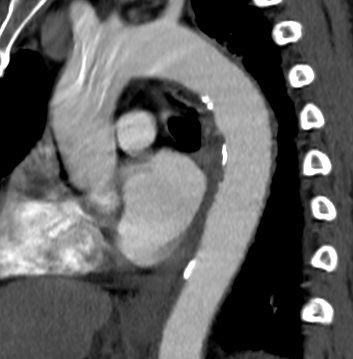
Oblique sagittal (candy-cane) CT angiography reformat of the thoracic aorta.
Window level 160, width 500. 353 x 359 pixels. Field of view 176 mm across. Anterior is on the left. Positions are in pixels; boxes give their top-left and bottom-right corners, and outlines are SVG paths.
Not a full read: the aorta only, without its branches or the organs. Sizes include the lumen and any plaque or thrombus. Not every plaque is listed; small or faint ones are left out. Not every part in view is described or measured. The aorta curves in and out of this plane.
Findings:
Aorta from the ascending part to the diaphragm outline M166 14H176L180 27L241 70L260 96L270 132L261 206L210 315L202 358L155 355L221 183L223 135L213 107L174 78L131 76L110 109L114 148H60L53 125L52 100L74 53L73 17L140 27Z: single lumen, without aneurysm or stenosis, greatest width here about 32 mm. Wall calcification: (x=187, y=273); (x=206, y=99); (x=224, y=153).
IMPRESSION
No aneurysm, dissection or stenosis here. Atherosclerosis, with aortic wall calcification.